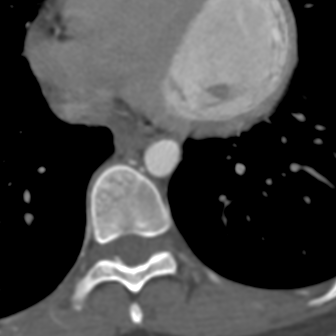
CT angiogram of the aorta, axial slice.
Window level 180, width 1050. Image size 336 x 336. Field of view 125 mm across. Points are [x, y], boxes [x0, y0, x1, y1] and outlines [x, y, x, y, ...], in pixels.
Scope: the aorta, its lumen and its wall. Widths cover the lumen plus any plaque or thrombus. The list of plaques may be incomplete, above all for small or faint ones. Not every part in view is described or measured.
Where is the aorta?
[145, 142, 177, 175].
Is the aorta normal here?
Normal.
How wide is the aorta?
Measuring 13 by 12 mm.
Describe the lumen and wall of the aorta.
Contrast-filled lumen: near 410 HU.